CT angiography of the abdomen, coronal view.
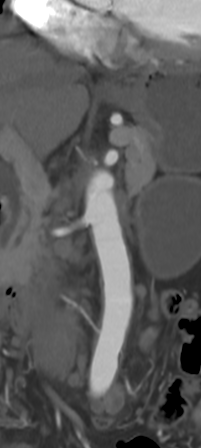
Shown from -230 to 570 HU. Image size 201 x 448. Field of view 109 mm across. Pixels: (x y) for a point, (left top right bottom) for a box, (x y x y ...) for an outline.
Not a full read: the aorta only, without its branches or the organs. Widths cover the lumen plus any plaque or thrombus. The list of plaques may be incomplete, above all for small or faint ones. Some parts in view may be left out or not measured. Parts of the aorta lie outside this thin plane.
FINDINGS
Abdominal aorta outline (100 172 105 172 109 185 107 189 115 207 129 270 131 301 120 345 124 351 116 358 110 383 103 391 94 391 91 383 92 362 103 327 106 293 94 229 92 223 87 221 86 196 92 180): no aneurysm, dissection or stenosis, greatest width here about 16 mm.
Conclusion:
No aneurysm, dissection or stenosis here.